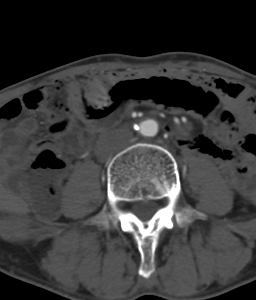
Axial CT angiography image of the abdomen.
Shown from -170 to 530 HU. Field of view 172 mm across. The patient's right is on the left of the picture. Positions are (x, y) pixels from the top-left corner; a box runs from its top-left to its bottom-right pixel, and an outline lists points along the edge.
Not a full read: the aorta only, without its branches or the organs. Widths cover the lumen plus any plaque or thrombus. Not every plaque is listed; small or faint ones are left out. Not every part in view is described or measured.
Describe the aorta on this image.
[{"segment": "abdominal aorta", "location": "(139, 120)-(157, 135)", "finding": "single lumen, without aneurysm or stenosis", "size": "measuring 13 by 11 mm"}]